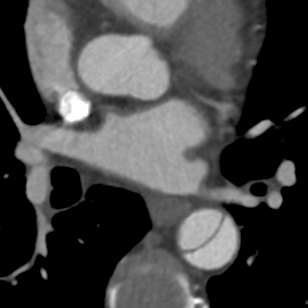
CT angiogram of the chest, axial slice.
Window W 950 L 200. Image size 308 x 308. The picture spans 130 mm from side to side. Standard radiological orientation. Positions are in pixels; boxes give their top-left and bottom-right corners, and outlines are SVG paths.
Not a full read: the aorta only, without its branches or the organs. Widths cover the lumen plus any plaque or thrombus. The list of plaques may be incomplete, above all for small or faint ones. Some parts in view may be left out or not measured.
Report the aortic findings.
[{"segment": "proximal ascending aorta", "location": "x1=78 y1=38 x2=165 y2=97", "finding": "no aneurysm, dissection or stenosis", "size": "short axis about 25 mm (oblique cut)"},
{"segment": "descending thoracic aorta", "location": "x1=177 y1=208 x2=238 y2=269", "finding": "dissection, with two lumens", "size": "measuring 26 by 26 mm", "true lumen": "outline M201 208L220 211L224 215L221 227L207 242L182 249L177 242L180 224L193 211Z, on the right anterior side", "false lumen": "(x=217, y=251), on the left posterior side, near 430 HU"}]
The ascending aorta is spared here and on the rest of the scan: Stanford type B.